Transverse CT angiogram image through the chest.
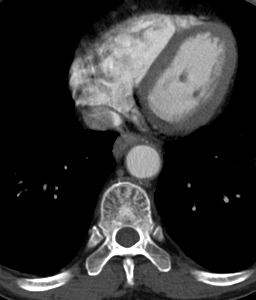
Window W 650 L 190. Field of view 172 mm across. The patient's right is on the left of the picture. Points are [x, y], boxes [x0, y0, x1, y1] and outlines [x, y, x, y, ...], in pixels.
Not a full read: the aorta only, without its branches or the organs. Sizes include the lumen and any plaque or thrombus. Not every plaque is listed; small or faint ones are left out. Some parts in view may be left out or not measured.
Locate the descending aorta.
Outline [139, 142, 147, 142, 154, 145, 161, 156, 161, 164, 158, 171, 147, 178, 139, 178, 132, 175, 125, 164, 125, 156, 128, 149].
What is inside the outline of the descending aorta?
Lumen: outline [139, 145, 152, 148, 158, 156, 159, 165, 157, 171, 150, 176, 138, 177, 132, 174, 128, 168, 127, 156, 134, 147].
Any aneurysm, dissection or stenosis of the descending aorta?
Not aneurysmal, dissected or narrowed.
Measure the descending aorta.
25 x 25 mm.